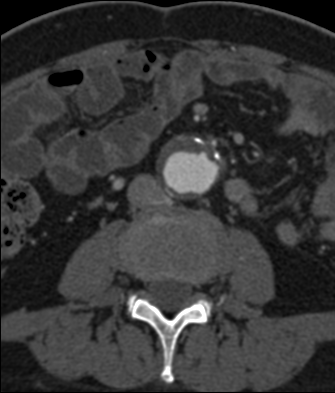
Axial CT angiogram image of the abdomen.
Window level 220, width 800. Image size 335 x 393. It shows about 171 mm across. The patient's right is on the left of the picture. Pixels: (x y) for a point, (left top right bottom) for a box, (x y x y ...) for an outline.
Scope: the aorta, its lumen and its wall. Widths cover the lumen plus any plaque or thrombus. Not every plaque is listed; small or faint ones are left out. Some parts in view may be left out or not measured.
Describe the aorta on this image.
[{"segment": "abdominal aorta", "location": "(156 138 218 197)", "finding": "aneurysm", "size": "measuring 32 by 30 mm", "contrast-filled lumen": "(189 172)", "non-calcified wall material": "outline (182 138 192 138 195 145 205 143 211 149 214 160 210 160 203 151 199 154 185 151 173 152 164 165 163 176 168 186 164 188 156 173 157 159 168 144), on the right anterior side; (187 195), on the posterior side", "calcified plaque": "(198 140), along the left anterior wall; (216 155), on the left side"}]